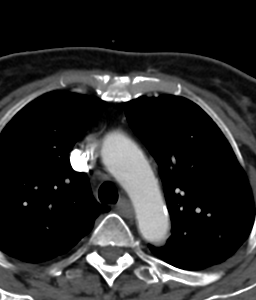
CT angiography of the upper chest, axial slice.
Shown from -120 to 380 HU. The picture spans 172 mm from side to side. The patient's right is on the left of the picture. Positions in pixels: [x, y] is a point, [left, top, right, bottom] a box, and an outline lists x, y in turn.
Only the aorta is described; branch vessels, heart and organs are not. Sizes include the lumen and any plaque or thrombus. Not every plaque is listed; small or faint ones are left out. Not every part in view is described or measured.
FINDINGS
Aortic arch outline [115, 134, 123, 136, 135, 145, 141, 152, 156, 180, 161, 201, 167, 210, 167, 227, 163, 235, 156, 240, 148, 239, 143, 235, 139, 227, 139, 220, 133, 201, 128, 191, 123, 185, 123, 182, 109, 170, 103, 160, 102, 149, 104, 141, 109, 136]: not aneurysmal, dissected or narrowed, seen along its length, about 24 mm in width. Calcified plaque: [165, 210].
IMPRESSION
No aneurysm, dissection or stenosis here. Atherosclerosis, with calcified plaque.